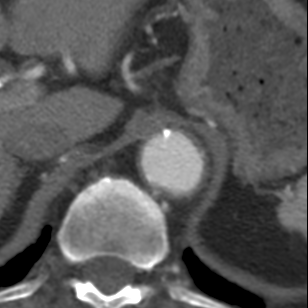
Transverse CT angiography image through the aorta.
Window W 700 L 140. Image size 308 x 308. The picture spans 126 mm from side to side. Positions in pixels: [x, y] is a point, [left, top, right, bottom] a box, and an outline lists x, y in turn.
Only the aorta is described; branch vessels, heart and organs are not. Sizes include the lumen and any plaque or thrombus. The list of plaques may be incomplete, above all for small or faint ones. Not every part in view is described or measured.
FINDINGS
Aorta [137, 130, 205, 193]: single lumen, without aneurysm or stenosis, diameter about 28 mm. Patent lumen: outline [171, 132, 182, 135, 199, 155, 199, 176, 187, 190, 156, 183, 142, 163, 146, 146, 151, 146, 150, 142, 158, 136, 166, 139]. Non-calcified plaque or thrombus: outline [147, 139, 150, 144, 143, 151, 143, 168, 140, 170, 137, 166, 137, 150], on the right side; [194, 141], on the left anterior side. Calcified plaque: [166, 133], along the anterior wall.
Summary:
No aneurysm, dissection or stenosis here. Calcified and non-calcified wall material.